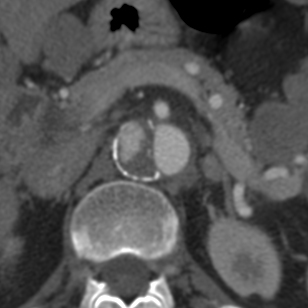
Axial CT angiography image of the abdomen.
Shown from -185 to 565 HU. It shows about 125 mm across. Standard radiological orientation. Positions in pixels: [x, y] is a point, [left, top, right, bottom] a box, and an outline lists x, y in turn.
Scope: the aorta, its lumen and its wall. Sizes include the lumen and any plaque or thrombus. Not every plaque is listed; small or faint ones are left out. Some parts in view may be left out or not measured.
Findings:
Abdominal aorta outline [145, 117, 160, 117, 184, 134, 189, 144, 189, 155, 179, 172, 149, 179, 132, 179, 115, 164, 112, 137, 124, 122, 139, 122]: dissected, with a true and a false lumen, measuring 32 by 25 mm. True lumen: outline [161, 123, 178, 128, 189, 144, 185, 166, 173, 174, 161, 173, 153, 157, 155, 127], on the left side. False lumen: [130, 136], on the right anterior side, about 230 HU. Non-calcified wall material: outline [138, 122, 146, 122, 154, 130, 151, 144, 143, 143, 146, 147, 143, 154, 146, 157, 151, 154, 155, 165, 150, 172, 139, 174, 129, 171, 121, 164, 130, 160, 143, 142, 145, 135], on the right posterior side. Wall calcification: [115, 155], on the right posterior side.
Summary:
Dissection of the abdominal aorta. Aortic wall calcification.